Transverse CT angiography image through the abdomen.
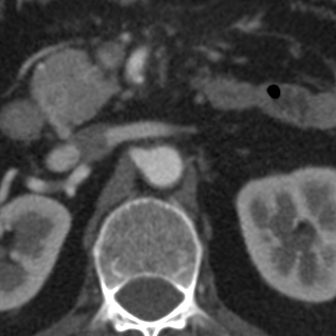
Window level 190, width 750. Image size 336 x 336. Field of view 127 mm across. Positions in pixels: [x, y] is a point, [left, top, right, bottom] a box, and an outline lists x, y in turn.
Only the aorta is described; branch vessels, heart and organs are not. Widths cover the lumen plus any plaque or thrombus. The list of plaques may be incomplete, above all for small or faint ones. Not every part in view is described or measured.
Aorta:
Abdominal aorta [135, 147, 181, 185]: unremarkable, about 14 mm wide, cut at a slant.
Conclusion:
Normal aorta here.